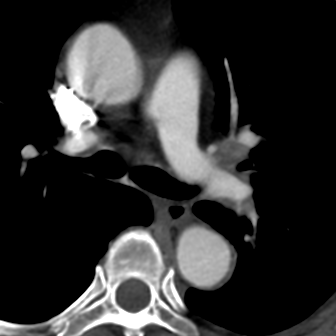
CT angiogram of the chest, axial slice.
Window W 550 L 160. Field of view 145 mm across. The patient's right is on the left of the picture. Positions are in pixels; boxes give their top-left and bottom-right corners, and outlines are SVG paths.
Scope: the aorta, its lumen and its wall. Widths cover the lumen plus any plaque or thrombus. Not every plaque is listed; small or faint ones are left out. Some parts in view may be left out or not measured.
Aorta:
Ascending aorta outline M96 25H109L118 31L129 43L139 64V90L124 102H95L91 98L81 100L69 85L66 73L69 50L86 29Z: single lumen, without aneurysm or stenosis, about 33 mm across. Patent lumen: about 260 HU.
Descending aorta outline M191 227H202L218 235L229 249L227 270L212 285L194 284L183 276L178 267V240Z: no aneurysm, dissection or stenosis, 26 x 23 mm. Patent lumen: about 270 HU.
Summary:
No aneurysm, dissection or stenosis here.